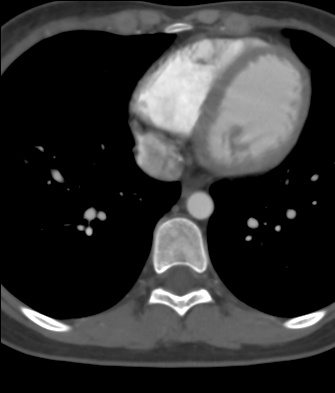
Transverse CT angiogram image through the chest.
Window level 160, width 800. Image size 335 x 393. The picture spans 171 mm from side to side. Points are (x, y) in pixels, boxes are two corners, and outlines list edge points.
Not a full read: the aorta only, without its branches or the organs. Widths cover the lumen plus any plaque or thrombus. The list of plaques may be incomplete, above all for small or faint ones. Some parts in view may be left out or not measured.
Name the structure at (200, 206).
Lumen of the descending thoracic aorta.
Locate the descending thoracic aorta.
(189, 194)-(211, 216).
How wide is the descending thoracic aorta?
13 x 12 mm.
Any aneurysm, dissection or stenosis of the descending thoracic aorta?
No aneurysm, dissection or stenosis.
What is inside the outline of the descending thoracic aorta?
Lumen: near 300 HU.